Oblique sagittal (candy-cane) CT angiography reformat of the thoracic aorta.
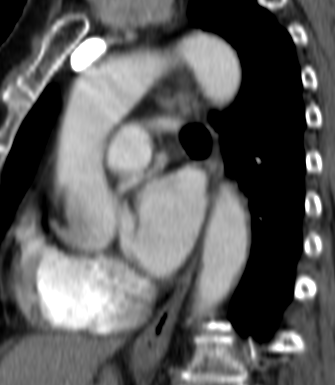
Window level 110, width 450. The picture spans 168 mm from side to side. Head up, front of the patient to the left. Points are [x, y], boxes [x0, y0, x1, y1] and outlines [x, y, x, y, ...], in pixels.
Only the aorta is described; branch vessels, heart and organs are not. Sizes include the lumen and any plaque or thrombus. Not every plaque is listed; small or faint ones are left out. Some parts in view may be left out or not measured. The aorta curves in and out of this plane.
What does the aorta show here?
Aorta from the ascending part to the arch: outline [192, 36, 225, 39, 229, 44, 238, 71, 233, 93, 226, 100, 208, 95, 194, 70, 160, 71, 105, 134, 111, 140, 101, 142, 101, 170, 111, 203, 69, 203, 68, 187, 59, 183, 59, 154, 65, 116, 78, 80, 74, 74, 104, 52, 171, 51, 176, 39]
- finding: no aneurysm, dissection or stenosis
- size: up to about 30 mm wide on this picture
- non-calcified wall material: outline [176, 39, 183, 40, 182, 45, 178, 47, 181, 60, 165, 60, 149, 53, 124, 55, 122, 58, 109, 58, 108, 60, 101, 58, 110, 54, 122, 54, 129, 49, 171, 51, 176, 47, 174, 46]
Descending aorta: outline [230, 183, 241, 187, 237, 190, 245, 194, 249, 215, 244, 218, 249, 220, 251, 247, 236, 285, 228, 288, 211, 305, 201, 307, 201, 284, 196, 283, 196, 271, 197, 264, 204, 258, 201, 251, 209, 230, 204, 222, 212, 217, 207, 212, 214, 200, 213, 184]
- finding: no aneurysm, dissection or stenosis
- size: greatest width here about 22 mm
- patent lumen: outline [225, 190, 234, 196, 243, 213, 244, 259, 238, 266, 225, 293, 211, 305, 202, 306, 201, 276, 205, 268, 203, 259, 207, 232, 214, 210]
- non-calcified wall material: outline [230, 183, 237, 186, 238, 191, 244, 192, 249, 214, 244, 214, 235, 195, 224, 188, 213, 214, 209, 215, 208, 212, 214, 200, 212, 196, 214, 185]; outline [242, 261, 245, 262, 244, 270, 238, 276, 236, 285, 230, 288, 232, 279]; outline [245, 219, 249, 220, 251, 230, 251, 247, 248, 250, 246, 249]